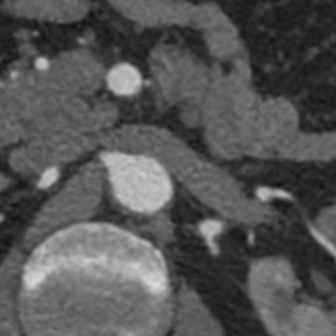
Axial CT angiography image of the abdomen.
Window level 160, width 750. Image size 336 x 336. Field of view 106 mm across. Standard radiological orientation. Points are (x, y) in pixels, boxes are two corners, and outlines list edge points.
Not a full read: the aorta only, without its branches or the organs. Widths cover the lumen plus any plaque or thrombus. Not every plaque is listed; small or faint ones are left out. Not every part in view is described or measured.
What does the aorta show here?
Abdominal aorta: (105, 152)-(171, 212)
- finding: single lumen, without aneurysm or stenosis
- size: short axis about 17 mm (oblique cut)
- patent lumen: near 320 HU